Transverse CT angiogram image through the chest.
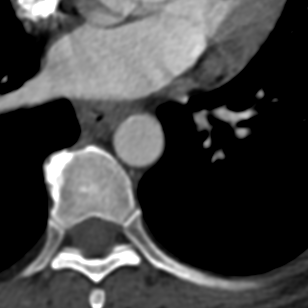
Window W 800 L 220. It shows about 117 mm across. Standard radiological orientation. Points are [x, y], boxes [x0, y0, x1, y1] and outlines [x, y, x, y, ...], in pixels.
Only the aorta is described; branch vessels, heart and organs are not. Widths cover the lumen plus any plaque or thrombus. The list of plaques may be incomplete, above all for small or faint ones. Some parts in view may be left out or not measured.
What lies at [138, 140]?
Patent lumen of the descending thoracic aorta.
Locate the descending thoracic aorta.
Outline [131, 115, 147, 115, 160, 127, 160, 152, 147, 164, 129, 164, 116, 151, 116, 130].
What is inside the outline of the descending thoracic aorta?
Patent lumen: about 300 HU.
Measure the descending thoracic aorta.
Diameter about 19 mm.
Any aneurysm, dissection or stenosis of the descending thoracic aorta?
Normal.